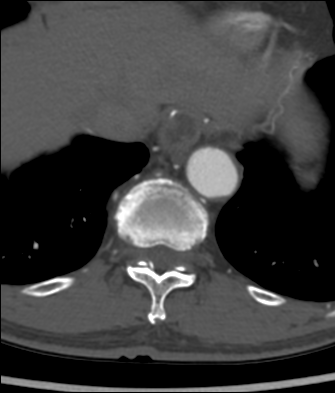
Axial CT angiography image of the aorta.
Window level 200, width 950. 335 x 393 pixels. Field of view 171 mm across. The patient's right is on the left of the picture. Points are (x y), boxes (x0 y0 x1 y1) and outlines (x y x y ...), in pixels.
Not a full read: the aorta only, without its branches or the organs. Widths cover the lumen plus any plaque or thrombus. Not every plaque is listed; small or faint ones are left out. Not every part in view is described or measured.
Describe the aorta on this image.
[{"segment": "aorta", "location": "(187 148 236 195)", "finding": "no aneurysm, dissection or stenosis", "size": "measuring 27 by 23 mm"}]